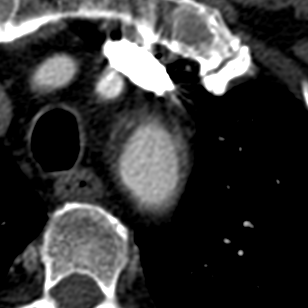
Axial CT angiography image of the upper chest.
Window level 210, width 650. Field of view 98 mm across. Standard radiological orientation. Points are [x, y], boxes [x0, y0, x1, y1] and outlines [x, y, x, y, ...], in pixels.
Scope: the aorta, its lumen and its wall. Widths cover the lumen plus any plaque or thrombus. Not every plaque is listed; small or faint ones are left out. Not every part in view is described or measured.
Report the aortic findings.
Aortic arch [121, 129, 175, 201]: single lumen, without aneurysm or stenosis, only partly in this plane.